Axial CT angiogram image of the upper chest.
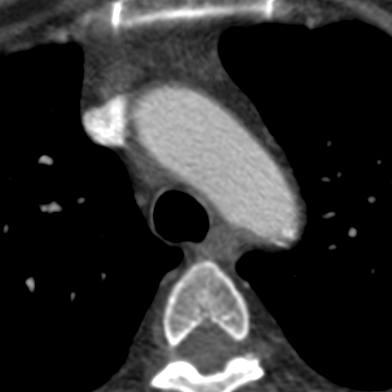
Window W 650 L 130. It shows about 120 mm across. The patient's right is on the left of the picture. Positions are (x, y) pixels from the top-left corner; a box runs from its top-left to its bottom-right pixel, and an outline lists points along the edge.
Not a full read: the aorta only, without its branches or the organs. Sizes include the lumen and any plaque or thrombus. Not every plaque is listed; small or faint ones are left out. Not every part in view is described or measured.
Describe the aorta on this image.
Aortic arch outline (162, 88) (183, 88) (212, 101) (269, 156) (293, 198) (299, 217) (299, 227) (285, 245) (277, 245) (251, 229) (231, 223) (205, 192) (163, 166) (140, 141) (136, 110) (148, 94): no aneurysm, dissection or stenosis, cut lengthwise, about 24 mm wide. Contrast-filled lumen: about 260 HU.